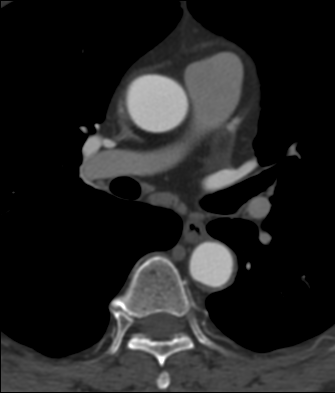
Axial CT angiogram image of the chest.
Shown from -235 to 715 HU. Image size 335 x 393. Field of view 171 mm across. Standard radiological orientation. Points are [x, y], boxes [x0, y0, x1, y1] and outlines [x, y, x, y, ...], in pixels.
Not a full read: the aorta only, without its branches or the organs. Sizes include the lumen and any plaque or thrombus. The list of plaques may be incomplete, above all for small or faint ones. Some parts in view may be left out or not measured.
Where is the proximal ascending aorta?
Outline [144, 76, 164, 77, 175, 83, 184, 93, 185, 112, 176, 125, 164, 130, 151, 130, 139, 125, 132, 117, 128, 107, 128, 92, 132, 84].
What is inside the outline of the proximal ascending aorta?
Contrast-filled lumen: about 430 HU.
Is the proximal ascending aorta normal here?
No aneurysm, dissection or stenosis.
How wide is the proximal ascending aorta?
Diameter about 29 mm.
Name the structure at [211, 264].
Contrast-filled lumen of the descending aorta.
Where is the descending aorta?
Outline [203, 244, 223, 246, 230, 255, 231, 270, 228, 277, 219, 285, 210, 285, 196, 279, 191, 271, 191, 260, 195, 250].
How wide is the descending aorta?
About 21 mm across.
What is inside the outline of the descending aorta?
Contrast-filled lumen: about 440 HU.
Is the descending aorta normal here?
No aneurysm, dissection or stenosis.